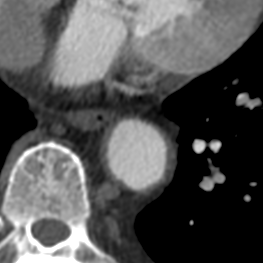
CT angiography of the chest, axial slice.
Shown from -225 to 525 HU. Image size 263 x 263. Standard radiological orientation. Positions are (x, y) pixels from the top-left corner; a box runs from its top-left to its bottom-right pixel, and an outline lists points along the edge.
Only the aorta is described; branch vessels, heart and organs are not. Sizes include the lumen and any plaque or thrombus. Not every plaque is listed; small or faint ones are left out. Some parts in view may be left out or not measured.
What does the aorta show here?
[{"segment": "descending thoracic aorta", "location": "(104, 119)-(172, 189)", "finding": "no aneurysm, dissection or stenosis", "patent lumen": "(137, 156), near 310 HU", "non-calcified plaque or thrombus": "outline (163, 135) (172, 147) (172, 166) (165, 178) (161, 176) (166, 150), on the left side, near 40 HU"}]